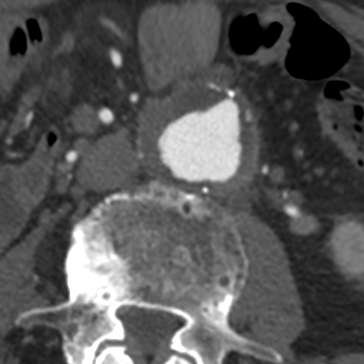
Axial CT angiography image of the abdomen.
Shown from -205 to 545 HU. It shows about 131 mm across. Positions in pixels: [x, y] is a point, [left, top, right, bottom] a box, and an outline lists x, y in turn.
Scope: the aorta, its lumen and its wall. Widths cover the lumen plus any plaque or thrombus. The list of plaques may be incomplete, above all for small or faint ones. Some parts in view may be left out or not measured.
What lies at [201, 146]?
Patent lumen of the abdominal aorta.
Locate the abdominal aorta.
Outline [185, 84, 208, 84, 234, 93, 251, 110, 259, 129, 259, 151, 251, 170, 234, 187, 212, 196, 186, 193, 167, 185, 150, 168, 144, 155, 143, 127, 150, 108, 167, 91].
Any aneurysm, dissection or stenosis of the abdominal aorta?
Aneurysmal.
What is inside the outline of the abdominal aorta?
Patent lumen: [201, 146]. Non-calcified wall material: [175, 104], nearly circumferential.
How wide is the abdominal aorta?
Diameter about 42 mm.